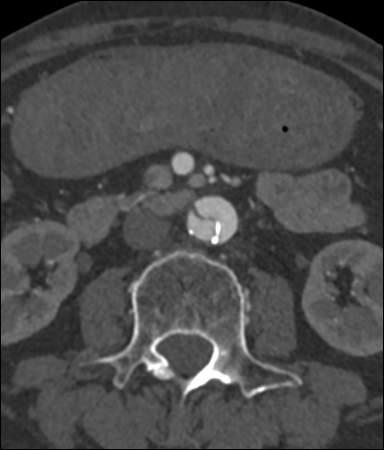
CT angiography of the abdomen, axial slice.
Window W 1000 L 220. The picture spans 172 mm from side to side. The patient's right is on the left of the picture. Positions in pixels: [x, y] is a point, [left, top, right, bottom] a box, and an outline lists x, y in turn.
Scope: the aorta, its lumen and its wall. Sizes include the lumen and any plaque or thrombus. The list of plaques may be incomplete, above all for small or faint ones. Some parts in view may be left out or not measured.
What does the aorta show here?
Abdominal aorta [188, 197, 236, 243]: dissected, with a true and a false lumen, diameter about 22 mm. True lumen: [202, 231], on the right posterior side, near 370 HU. False lumen: [221, 209], on the left anterior side, about 370 HU. Calcified plaque: [191, 231], along the right posterior wall; [214, 240], on the posterior side.